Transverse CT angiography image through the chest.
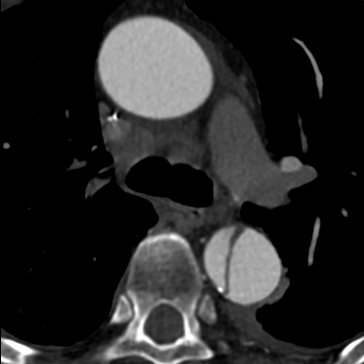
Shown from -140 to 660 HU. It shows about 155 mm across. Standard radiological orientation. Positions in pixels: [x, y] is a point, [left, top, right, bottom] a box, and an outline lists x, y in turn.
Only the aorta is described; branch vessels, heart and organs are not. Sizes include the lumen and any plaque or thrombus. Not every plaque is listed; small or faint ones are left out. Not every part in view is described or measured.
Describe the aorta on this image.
[{"segment": "ascending aorta", "location": "[98, 16, 212, 118]", "finding": "mild dilatation", "size": "about 42 mm wide, cut at a slant"},
{"segment": "descending thoracic aorta", "location": "[203, 228, 280, 304]", "finding": "dissection, with two lumens", "size": "35 x 30 mm", "true lumen": "[216, 255], on the right side, near 370 HU", "false lumen": "outline [245, 229, 253, 229, 261, 234, 272, 245, 280, 260, 280, 277, 275, 288, 265, 298, 250, 304, 235, 302, 226, 296, 229, 291, 227, 280, 232, 247], along the left wall, about 380 HU", "wall calcification": "[220, 289], along the right posterior wall"}]
The ascending aorta is spared here and on the rest of the scan: Stanford type B.